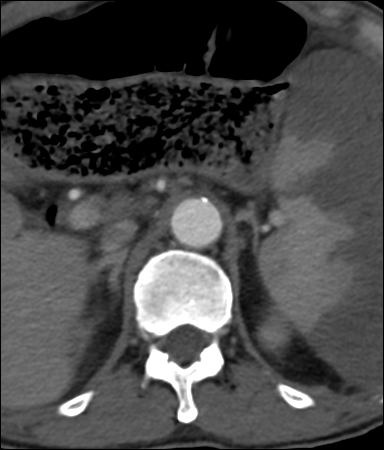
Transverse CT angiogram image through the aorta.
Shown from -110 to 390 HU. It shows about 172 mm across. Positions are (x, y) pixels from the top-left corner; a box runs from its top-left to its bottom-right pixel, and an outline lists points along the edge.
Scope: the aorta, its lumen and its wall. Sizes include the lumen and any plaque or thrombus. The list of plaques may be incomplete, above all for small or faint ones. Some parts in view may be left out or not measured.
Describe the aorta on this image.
Aorta outline (200, 198) (206, 198) (215, 207) (221, 228) (210, 242) (193, 246) (182, 242) (176, 236) (171, 218) (184, 200): not aneurysmal, dissected or narrowed, diameter about 22 mm. Wall calcification: (204, 200), on the anterior side.